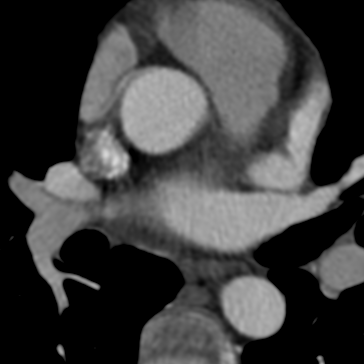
Transverse CT angiogram image through the chest.
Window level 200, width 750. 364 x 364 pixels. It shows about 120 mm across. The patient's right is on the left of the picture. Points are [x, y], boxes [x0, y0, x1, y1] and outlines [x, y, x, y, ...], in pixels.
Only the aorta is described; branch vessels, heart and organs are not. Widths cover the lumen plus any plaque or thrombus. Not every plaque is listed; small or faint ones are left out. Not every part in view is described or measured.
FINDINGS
Ascending aorta [121, 70, 203, 150]: normal, about 27 mm across.
Descending aorta [225, 278, 282, 336]: unremarkable, measuring 21 by 18 mm.
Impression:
Normal aorta here.